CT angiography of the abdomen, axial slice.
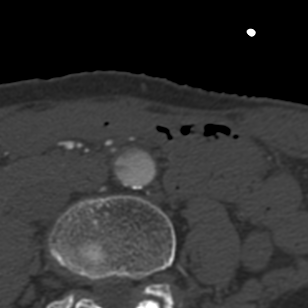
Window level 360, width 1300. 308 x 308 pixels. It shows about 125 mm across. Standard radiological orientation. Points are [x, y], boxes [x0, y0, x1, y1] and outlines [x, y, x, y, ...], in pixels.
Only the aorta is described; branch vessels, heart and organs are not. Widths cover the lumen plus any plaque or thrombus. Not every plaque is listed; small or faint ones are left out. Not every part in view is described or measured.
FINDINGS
Abdominal aorta [115, 149, 156, 188]: no aneurysm, dissection or stenosis, about 17 mm across. Contrast-filled lumen: about 300 HU. Wall calcification: [135, 187], along the posterior wall.
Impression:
No aneurysm, dissection or stenosis here. Calcified plaque.